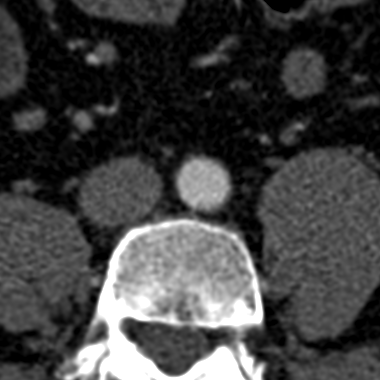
CT angiography of the abdomen, axial slice.
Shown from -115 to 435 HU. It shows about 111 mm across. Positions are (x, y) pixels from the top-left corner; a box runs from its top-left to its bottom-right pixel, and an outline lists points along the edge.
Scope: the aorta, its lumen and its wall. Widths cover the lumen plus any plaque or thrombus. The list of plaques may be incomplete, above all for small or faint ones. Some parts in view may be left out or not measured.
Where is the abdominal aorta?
Outline (190, 160) (211, 160) (228, 175) (228, 192) (218, 205) (192, 207) (180, 195) (178, 174).
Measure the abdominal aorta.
15 x 14 mm.
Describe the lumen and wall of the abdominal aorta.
Patent lumen: about 240 HU.
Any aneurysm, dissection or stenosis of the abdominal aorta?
No aneurysm, dissection or stenosis.